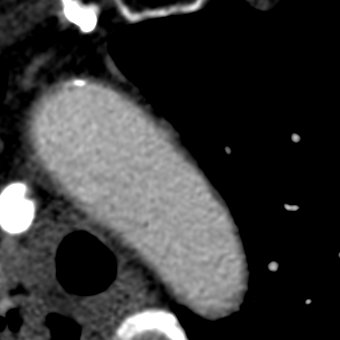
Axial CT angiogram image of the upper chest.
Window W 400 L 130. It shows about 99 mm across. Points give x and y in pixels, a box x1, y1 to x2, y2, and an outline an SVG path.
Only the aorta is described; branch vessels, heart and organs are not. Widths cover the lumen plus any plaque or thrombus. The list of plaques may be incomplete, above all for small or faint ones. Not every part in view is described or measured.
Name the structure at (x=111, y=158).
Lumen of the aortic arch.
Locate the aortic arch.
Outline M73 78L101 85L131 103L166 136L221 207L240 256V285L225 307L195 305L138 247L106 220L84 208L38 155L34 137L38 108Z.
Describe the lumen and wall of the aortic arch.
Lumen: near 180 HU. Calcified plaque: (x=79, y=83).
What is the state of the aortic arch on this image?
Single lumen, without aneurysm or stenosis.
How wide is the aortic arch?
Cut lengthwise, about 31 mm wide.